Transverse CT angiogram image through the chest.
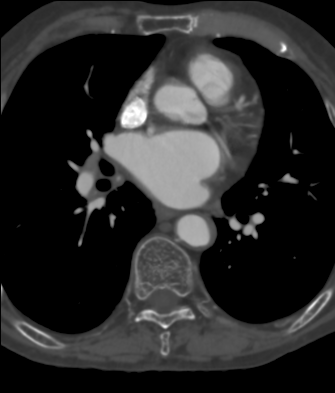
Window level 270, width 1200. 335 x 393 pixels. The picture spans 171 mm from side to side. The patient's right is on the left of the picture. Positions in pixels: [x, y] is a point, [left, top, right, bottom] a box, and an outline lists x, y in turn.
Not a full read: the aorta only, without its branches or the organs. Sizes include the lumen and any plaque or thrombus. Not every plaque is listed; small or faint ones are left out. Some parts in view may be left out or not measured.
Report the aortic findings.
Proximal ascending aorta [155, 84, 206, 123]: no aneurysm, dissection or stenosis, about 18 mm wide, cut at a slant. Patent lumen: about 480 HU.
Descending thoracic aorta [177, 212, 215, 249]: single lumen, without aneurysm or stenosis, diameter about 20 mm. Patent lumen: [193, 230], about 480 HU. Non-calcified wall material: [210, 224], on the left side.